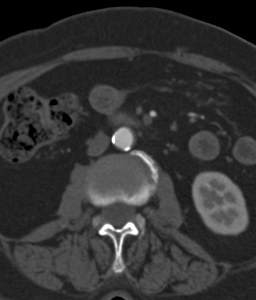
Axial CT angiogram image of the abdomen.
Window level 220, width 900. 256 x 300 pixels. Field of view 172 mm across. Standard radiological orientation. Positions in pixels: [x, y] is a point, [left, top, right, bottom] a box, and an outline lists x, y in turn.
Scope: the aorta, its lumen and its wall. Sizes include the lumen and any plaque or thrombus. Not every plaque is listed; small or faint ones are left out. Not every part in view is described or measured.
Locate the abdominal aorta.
Outline [120, 128, 126, 128, 132, 134, 132, 142, 127, 150, 123, 150, 112, 141, 113, 134].
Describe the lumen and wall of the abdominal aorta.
Contrast-filled lumen: outline [126, 129, 132, 134, 132, 142, 121, 148, 116, 144, 116, 138, 121, 131, 125, 132]. Wall calcification: [113, 140], on the right side; [127, 148], along the posterior wall.
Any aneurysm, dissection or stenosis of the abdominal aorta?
No aneurysm, dissection or stenosis.
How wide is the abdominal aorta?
Diameter about 14 mm.